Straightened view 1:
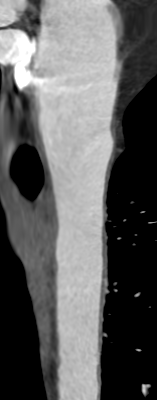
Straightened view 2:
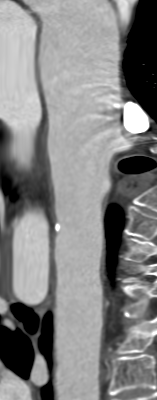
CT angiogram: the aorta straightened along its center line, two perpendicular views.
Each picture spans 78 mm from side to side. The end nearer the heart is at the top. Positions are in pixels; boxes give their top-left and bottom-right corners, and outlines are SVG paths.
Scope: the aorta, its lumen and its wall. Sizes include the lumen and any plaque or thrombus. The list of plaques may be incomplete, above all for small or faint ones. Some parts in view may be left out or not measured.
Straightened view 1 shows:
Aorta from the ascending part to the descending thoracic part: x1=33 y1=0 x2=117 y2=399
- finding: mildly dilated in the ascending part and in the arch
- size: greatest width here about 40 mm
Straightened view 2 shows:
Aorta from the ascending part to the descending thoracic part: outline M30 0H106L118 17L120 102L111 112L119 107L115 123L123 124L133 140L111 156L109 188L100 203L97 399H58L57 394V233L50 225L57 220L56 196L39 64L43 22Z
- finding: mild dilatation in the arch
- size: greatest width here about 39 mm
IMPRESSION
Mild dilatation of the ascending aorta and aortic arch.